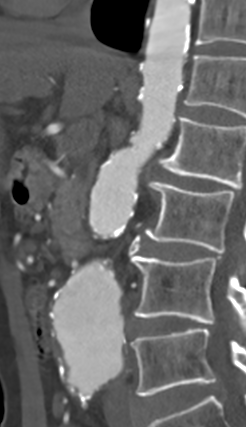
CT angiogram of the abdomen, sagittal view.
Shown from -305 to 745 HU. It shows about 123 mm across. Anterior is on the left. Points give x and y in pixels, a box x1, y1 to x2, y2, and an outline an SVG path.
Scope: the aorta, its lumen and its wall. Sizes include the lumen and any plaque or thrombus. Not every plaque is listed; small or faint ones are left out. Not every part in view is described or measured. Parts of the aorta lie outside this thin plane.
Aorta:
Aorta from the descending thoracic part to the abdominal part outline M154 0H194L189 47L182 66L183 89L175 101V124L161 150L141 167L134 211L121 232L89 206V195L100 167L115 151L130 146V135L140 127L142 106L136 101L143 76L139 60L145 51L146 18Z: single lumen, without aneurysm or stenosis, up to about 22 mm wide on this picture. Wall calcification: (x=108, y=162); (x=135, y=196); (x=141, y=66); (x=148, y=21); (x=180, y=87); (x=187, y=29).
Abdominal aorta x1=48 y1=260 x2=128 y2=388: aneurysm, up to about 36 mm wide on this picture. Non-calcified wall material: outline M54 338L59 344L61 353L56 354L54 351L52 341Z, about 60 HU. Wall calcification: (x=52, y=315); (x=61, y=369).
Impression:
Aneurysm of the abdominal aorta. Calcified plaque and non-calcified plaque or thrombus.